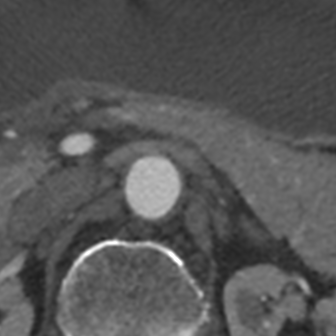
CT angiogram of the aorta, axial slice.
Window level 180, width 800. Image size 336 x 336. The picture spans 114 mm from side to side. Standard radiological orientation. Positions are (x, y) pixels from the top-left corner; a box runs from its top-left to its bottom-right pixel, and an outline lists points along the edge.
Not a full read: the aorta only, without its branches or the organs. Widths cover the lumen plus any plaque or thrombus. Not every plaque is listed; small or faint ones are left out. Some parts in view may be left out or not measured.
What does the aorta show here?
Aorta outline (143, 155) (165, 157) (181, 177) (181, 193) (171, 209) (157, 219) (137, 215) (125, 197) (125, 177) (131, 165): not aneurysmal, dissected or narrowed, measuring 22 by 19 mm.